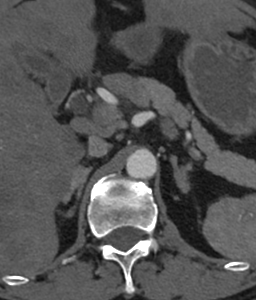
Axial CT angiogram image of the aorta.
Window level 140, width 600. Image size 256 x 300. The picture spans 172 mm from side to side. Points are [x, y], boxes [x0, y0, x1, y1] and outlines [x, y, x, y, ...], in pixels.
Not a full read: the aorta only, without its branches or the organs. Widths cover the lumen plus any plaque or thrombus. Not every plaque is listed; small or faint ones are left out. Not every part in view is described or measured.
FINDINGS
Aorta outline [138, 150, 147, 151, 154, 159, 155, 168, 150, 175, 134, 176, 129, 173, 129, 158]: single lumen, without aneurysm or stenosis, 19 x 18 mm. Contrast-filled lumen: about 240 HU.
Impression:
No aneurysm, dissection or stenosis here.